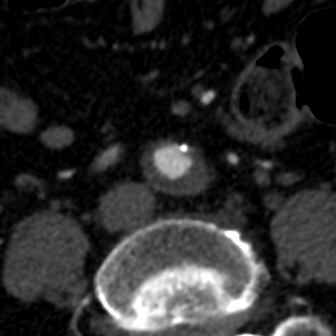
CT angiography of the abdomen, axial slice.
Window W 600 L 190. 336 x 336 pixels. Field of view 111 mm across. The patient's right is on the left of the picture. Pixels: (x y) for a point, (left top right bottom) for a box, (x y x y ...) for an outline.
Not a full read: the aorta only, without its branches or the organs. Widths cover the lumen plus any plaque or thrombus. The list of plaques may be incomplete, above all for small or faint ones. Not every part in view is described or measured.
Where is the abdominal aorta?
(142 141 206 193).
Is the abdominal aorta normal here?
Narrowed lumen (stenosis).
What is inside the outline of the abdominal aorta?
Lumen: (171 163), taking 35% of the vessel's area, about 300 HU. Non-calcified wall material: (193 180). Wall calcification: (183 148), along the left anterior wall.
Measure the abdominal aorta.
About 16 mm wide, cut at a slant.